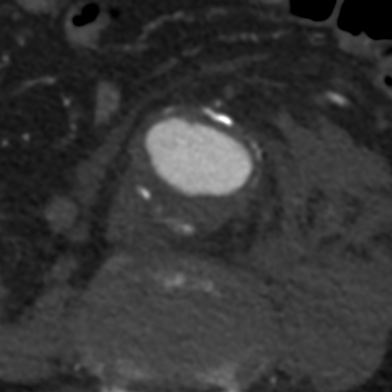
CT angiogram of the abdomen, axial slice.
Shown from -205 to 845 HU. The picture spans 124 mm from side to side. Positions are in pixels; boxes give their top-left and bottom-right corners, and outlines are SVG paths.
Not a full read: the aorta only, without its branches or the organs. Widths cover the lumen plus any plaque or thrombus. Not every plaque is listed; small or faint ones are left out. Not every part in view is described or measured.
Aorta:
Abdominal aorta outline M165 108L219 110L248 133L257 153V182L248 202L231 219L212 227L178 232L163 225L137 195L135 152L143 134Z: aneurysmal, measuring 40 by 39 mm. Lumen: (x=191, y=160), about 490 HU. Non-calcified wall material: (x=190, y=115), on the anterior side; (x=207, y=210), along the posterior wall; (x=239, y=133), on the left anterior side. Wall calcification: (x=224, y=119), along the anterior wall.
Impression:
Aneurysm of the abdominal aorta. Calcified and non-calcified wall material.